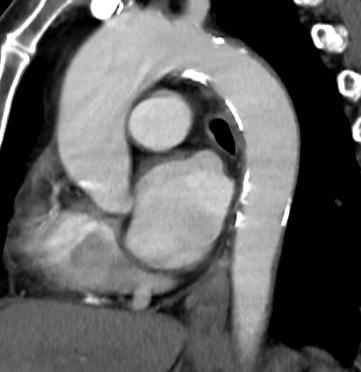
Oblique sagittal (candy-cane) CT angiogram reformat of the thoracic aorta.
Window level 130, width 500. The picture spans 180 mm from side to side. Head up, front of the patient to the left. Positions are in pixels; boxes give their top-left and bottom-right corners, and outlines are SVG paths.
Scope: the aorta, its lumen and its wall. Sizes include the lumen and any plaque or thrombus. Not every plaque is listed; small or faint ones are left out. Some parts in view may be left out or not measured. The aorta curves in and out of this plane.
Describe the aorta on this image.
Aorta from the ascending part to the descending thoracic part x1=58 y1=4 x2=298 y2=345: borderline in width in the ascending part, below aneurysm size; no dissection or stenosis, up to about 35 mm wide on this picture. Calcified plaque: (x=197, y=76); (x=220, y=40); (x=232, y=108); (x=239, y=216); (x=247, y=186); (x=285, y=217).